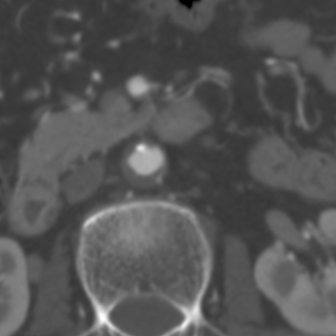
CT angiography of the abdomen, axial slice.
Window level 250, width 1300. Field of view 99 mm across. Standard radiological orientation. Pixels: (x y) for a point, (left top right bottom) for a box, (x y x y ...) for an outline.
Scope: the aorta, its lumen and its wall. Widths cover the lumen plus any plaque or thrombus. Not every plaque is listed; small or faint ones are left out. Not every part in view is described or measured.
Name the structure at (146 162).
Patent lumen of the abdominal aorta.
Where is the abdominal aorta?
Outline (137 142 151 142 167 156 167 177 162 182 136 186 123 177 123 151).
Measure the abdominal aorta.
About 14 mm across.
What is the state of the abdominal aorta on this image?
Thickened wall, lumen only mildly narrowed.
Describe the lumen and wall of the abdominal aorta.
Patent lumen: outline (148 146 155 146 163 154 163 163 153 173 142 175 127 159 136 148 146 151), taking 45% of the vessel's area, near 480 HU. Non-calcified wall material: outline (129 145 134 148 126 163 141 176 156 173 157 184 137 186 123 177 120 159), along the right posterior wall. Wall calcification: (141 148), along the anterior wall.